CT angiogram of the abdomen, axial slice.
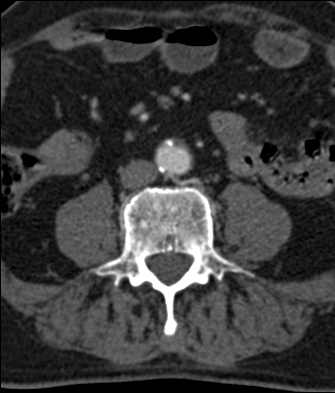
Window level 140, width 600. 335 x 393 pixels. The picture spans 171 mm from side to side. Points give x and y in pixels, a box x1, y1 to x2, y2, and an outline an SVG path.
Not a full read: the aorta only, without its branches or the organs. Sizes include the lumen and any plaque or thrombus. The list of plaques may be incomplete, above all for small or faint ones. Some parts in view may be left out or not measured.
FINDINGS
Abdominal aorta outline M164 141H170L189 155V167L184 172L162 173L159 170L156 161L157 150Z: no aneurysm, dissection or stenosis, 19 x 16 mm. Contrast-filled lumen: about 240 HU. Calcified plaque: (x=161, y=169), along the right posterior wall; (x=170, y=143), along the anterior wall.
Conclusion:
No aneurysm, dissection or stenosis here. Atherosclerosis, with aortic wall calcification.